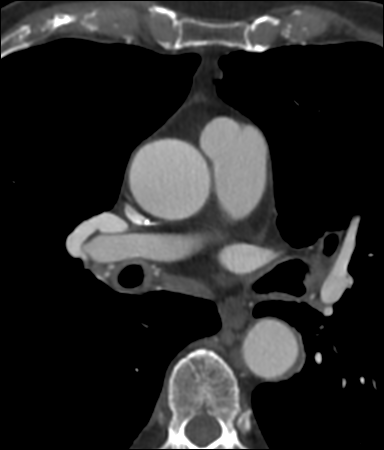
Transverse CT angiography image through the chest.
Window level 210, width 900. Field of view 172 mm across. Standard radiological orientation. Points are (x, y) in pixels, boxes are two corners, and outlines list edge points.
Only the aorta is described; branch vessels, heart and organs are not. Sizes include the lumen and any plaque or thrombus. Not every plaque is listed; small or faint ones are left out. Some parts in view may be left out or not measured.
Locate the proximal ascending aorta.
(131, 140)-(209, 218).
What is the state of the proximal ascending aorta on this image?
Borderline calibre; not dissected or narrowed.
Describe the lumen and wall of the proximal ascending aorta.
Lumen: about 330 HU.
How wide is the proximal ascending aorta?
Diameter about 36 mm.
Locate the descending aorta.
(245, 321)-(296, 375).
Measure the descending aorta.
Measuring 25 by 23 mm.
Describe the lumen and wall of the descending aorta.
Lumen: near 330 HU.
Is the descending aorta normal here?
Not aneurysmal, dissected or narrowed.